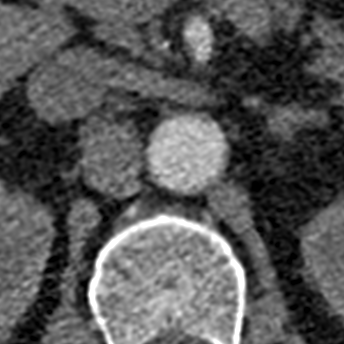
Transverse CT angiography image through the aorta.
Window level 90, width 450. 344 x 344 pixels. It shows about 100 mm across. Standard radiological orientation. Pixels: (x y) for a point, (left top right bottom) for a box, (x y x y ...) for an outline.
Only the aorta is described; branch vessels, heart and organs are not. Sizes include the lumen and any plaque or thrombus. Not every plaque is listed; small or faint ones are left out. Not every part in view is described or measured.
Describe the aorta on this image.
[{"segment": "aorta", "location": "(149 117 224 190)", "finding": "not aneurysmal, dissected or narrowed", "size": "diameter about 22 mm"}]